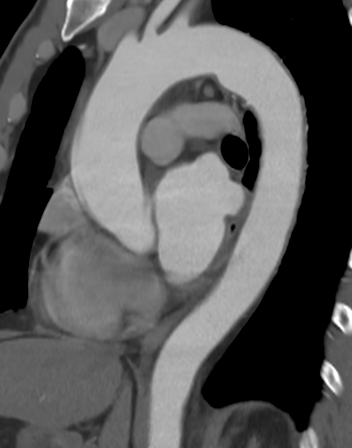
Oblique sagittal (candy-cane) CT angiography reformat of the thoracic aorta.
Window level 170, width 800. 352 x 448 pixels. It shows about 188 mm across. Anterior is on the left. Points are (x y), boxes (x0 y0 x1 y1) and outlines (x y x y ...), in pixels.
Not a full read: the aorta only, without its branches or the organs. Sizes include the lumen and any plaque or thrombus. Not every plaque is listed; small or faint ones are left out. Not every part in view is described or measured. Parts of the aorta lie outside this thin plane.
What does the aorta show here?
[{"segment": "aorta from the ascending part to the diaphragm", "location": "(71 18 304 447)", "finding": "borderline in width in the ascending part, below aneurysm size; no dissection or stenosis", "size": "up to about 35 mm wide on this picture"}]